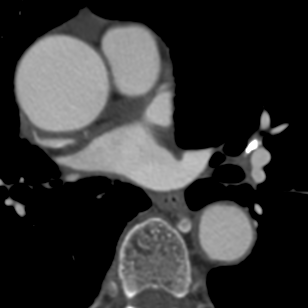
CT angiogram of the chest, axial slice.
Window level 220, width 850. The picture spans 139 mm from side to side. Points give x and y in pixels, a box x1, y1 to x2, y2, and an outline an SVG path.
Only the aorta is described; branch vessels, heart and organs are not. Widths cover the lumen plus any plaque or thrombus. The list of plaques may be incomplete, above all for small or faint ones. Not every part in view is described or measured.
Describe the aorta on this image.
Proximal ascending aorta: x1=16 y1=35 x2=107 y2=131
- finding: mild dilatation
- size: about 43 mm across
Descending aorta: x1=192 y1=202 x2=252 y2=262
- finding: not aneurysmal, dissected or narrowed
- size: 28 x 26 mm
- non-calcified plaque or thrombus: outline M195 223H198V241L206 256H202L193 245L192 230Z, on the right side